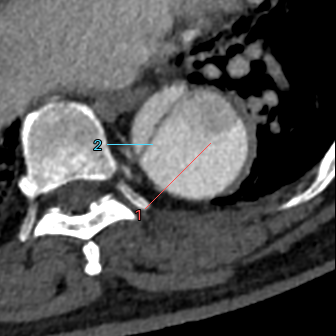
Transverse CT angiogram image through the chest.
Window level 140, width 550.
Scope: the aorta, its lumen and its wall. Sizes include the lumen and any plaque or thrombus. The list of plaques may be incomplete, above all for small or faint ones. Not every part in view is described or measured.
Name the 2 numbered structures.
1. False lumen of the descending aorta.
2. True lumen of the descending aorta.
Dissection of the descending aorta.